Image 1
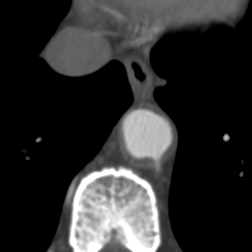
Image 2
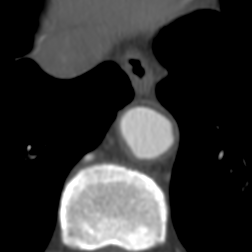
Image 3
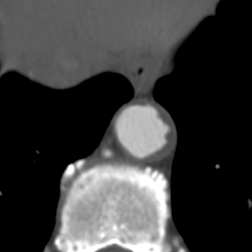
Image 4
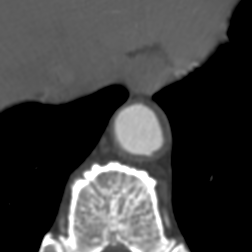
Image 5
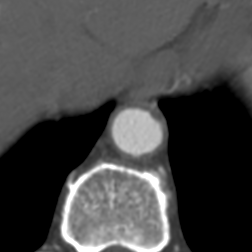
Axial CT angiogram series of the aorta from top to bottom.
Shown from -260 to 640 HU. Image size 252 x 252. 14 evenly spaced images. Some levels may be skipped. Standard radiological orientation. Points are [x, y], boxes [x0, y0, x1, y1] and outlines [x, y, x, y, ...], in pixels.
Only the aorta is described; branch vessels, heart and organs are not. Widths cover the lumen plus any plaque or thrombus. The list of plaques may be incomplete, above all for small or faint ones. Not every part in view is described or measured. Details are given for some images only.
Image 3. Aorta outline [144, 104, 156, 113, 166, 130, 160, 147, 144, 156, 136, 156, 119, 139, 116, 124, 127, 108]: not aneurysmal, dissected or narrowed.
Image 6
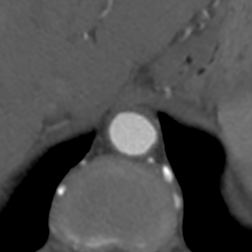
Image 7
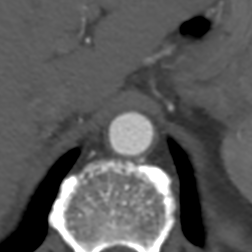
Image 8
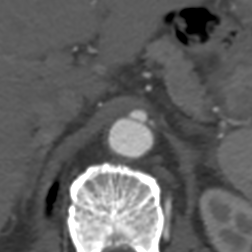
Image 6. Aorta outline [124, 114, 140, 116, 154, 130, 154, 140, 138, 154, 128, 154, 112, 140, 112, 123]: no aneurysm, dissection or stenosis.
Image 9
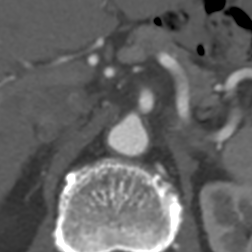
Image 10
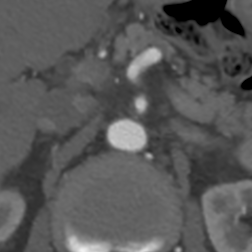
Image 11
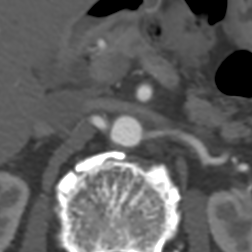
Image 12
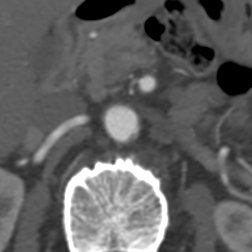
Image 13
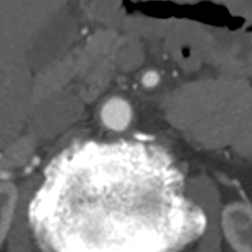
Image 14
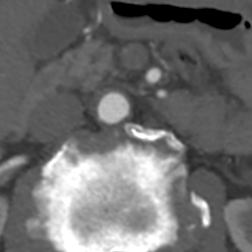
Image 9. Abdominal aorta outline [123, 121, 139, 121, 145, 134, 145, 145, 141, 151, 126, 154, 110, 142, 112, 130]: single lumen, without aneurysm or stenosis.
Impression:
No aneurysm, dissection or stenosis on these images.